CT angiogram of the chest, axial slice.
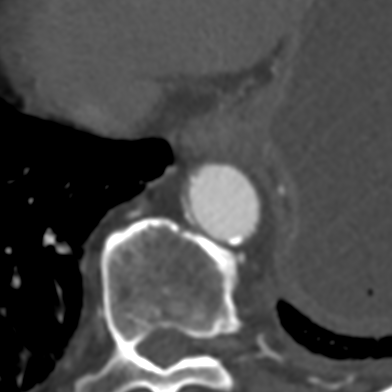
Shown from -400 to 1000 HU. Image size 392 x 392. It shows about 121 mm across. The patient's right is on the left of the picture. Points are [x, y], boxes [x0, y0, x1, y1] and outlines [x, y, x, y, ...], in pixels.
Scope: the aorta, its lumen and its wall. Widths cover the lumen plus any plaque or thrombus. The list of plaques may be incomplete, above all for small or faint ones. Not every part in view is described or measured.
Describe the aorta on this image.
Descending aorta: outline [206, 165, 236, 169, 254, 191, 256, 227, 239, 244, 210, 236, 186, 216, 184, 196, 190, 190, 190, 177]
- finding: single lumen, without aneurysm or stenosis
- size: short axis about 21 mm (oblique cut)
- lumen: about 630 HU
- wall calcification: [235, 240], along the posterior wall